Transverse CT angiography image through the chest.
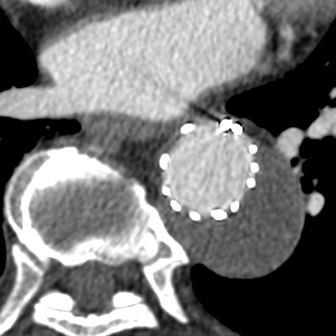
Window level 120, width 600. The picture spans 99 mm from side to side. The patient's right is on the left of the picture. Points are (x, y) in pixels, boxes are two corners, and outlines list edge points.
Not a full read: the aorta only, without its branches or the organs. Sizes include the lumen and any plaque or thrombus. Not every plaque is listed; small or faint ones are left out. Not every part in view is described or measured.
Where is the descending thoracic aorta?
(162, 122)-(302, 273).
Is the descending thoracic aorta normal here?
Dissected segment.
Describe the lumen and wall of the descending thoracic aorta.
True lumen: (203, 166), on the right anterior side, near 280 HU. Non-calcified plaque or thrombus: outline (252, 135) (274, 144) (291, 164) (302, 193) (302, 220) (293, 245) (276, 264) (260, 273) (224, 273) (180, 238) (162, 211) (162, 200) (168, 200) (171, 212) (186, 214) (195, 222) (204, 217) (211, 219) (217, 213) (226, 215) (260, 172) (253, 161) (257, 149), along the left posterior wall. A stent is in place; its struts show as bright spots around the lumen.
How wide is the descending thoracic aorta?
Measuring 47 by 39 mm.